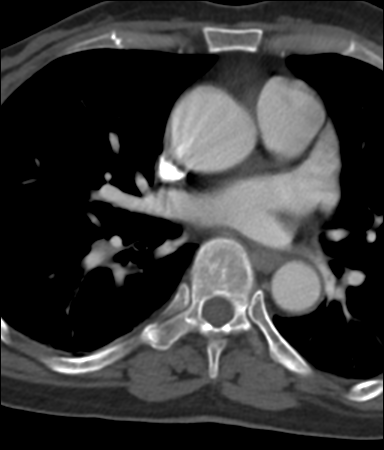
CT angiography of the chest, axial slice.
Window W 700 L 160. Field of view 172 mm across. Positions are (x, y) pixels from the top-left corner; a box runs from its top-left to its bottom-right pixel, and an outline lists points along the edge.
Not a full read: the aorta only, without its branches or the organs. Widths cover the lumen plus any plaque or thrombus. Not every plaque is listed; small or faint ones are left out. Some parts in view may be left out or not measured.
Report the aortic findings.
Descending aorta: outline (286, 263) (306, 264) (320, 276) (321, 298) (317, 305) (307, 312) (285, 311) (273, 297) (273, 278)
- finding: not aneurysmal, dissected or narrowed
- size: about 23 mm across